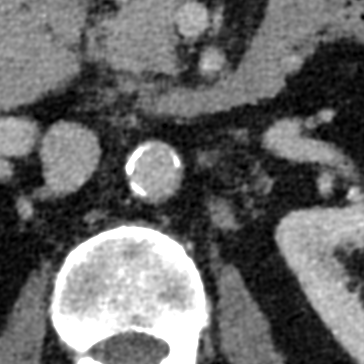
Axial CT image of the abdomen.
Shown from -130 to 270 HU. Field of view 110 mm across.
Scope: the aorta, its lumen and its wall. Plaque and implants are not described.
In view: abdominal aorta.
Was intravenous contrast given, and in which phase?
Venous phase. Attenuation in the aorta is near 140 HU.
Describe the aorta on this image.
No aneurysm or dissection.